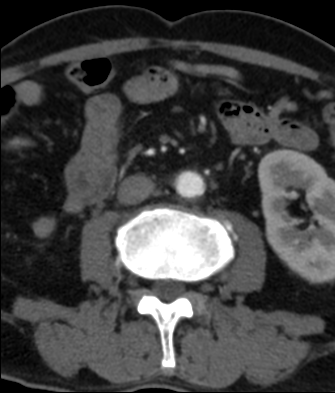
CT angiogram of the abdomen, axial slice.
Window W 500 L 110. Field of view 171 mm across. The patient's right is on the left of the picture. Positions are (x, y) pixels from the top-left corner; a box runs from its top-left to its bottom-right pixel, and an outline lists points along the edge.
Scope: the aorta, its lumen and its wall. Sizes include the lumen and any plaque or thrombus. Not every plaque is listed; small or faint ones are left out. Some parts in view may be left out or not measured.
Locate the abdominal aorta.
(173, 169)-(207, 199).
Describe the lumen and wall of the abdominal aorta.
Contrast-filled lumen: outline (187, 173) (201, 178) (202, 186) (197, 194) (184, 195) (178, 189) (179, 180). Non-calcified wall material: outline (185, 169) (188, 172) (178, 180) (178, 191) (176, 192) (173, 186) (174, 177), along the right anterior wall; (205, 183), on the left side.
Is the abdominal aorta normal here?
No aneurysm, dissection or stenosis.
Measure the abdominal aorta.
18 x 16 mm.